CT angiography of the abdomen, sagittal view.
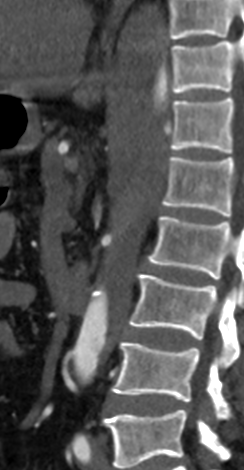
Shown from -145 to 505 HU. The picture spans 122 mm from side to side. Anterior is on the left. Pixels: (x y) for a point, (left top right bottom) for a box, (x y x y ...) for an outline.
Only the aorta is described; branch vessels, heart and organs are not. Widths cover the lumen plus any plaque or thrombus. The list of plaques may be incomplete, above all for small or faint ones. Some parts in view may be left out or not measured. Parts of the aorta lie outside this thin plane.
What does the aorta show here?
Aorta from the diaphragm to the abdominal part: outline (149 5 168 37 173 120 166 138 172 150 161 197 133 255 122 327 103 365 81 375 71 350 101 260 108 256 104 237 112 232 110 159 120 142 114 132 118 71 112 69 121 32)
- finding: dissected, with a true and a false lumen
- size: up to about 27 mm wide on this picture
- true lumen: outline (101 291 105 296 106 313 104 343 97 356 90 362 95 366 92 373 81 375 75 365 73 351 90 302), about 340 HU
- false lumen: (142 138), about 60 HU
- calcified plaque: (96 293)